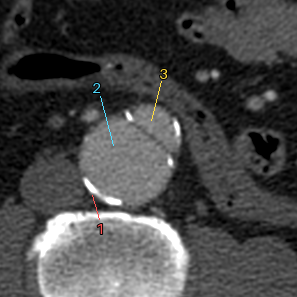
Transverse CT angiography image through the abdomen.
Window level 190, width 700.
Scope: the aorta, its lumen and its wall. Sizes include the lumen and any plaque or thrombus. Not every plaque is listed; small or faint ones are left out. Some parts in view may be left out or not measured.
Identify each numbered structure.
1. Wall calcification in the abdominal aorta.
2. False lumen of the abdominal aorta.
3. True lumen of the abdominal aorta.
Dissection of the abdominal aorta. Calcified plaque.